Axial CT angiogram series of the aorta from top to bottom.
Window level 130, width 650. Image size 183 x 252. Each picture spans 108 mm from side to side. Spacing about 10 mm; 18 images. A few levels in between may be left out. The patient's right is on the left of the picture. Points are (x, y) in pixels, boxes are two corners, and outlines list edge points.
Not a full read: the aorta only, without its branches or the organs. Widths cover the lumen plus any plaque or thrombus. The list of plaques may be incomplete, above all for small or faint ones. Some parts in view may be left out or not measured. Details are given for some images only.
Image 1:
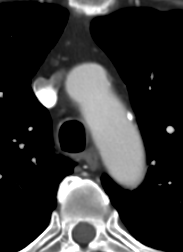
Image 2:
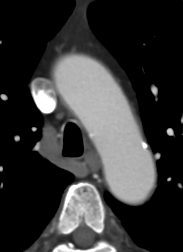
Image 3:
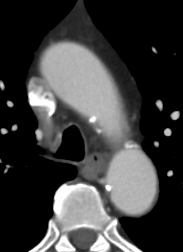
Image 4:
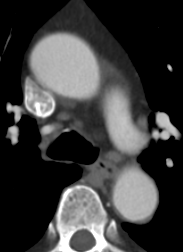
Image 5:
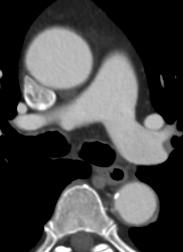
Image 2. Aortic arch outline (68, 57) (83, 57) (92, 60) (109, 75) (118, 87) (131, 114) (139, 137) (151, 159) (152, 182) (147, 193) (141, 199) (129, 201) (120, 198) (112, 191) (107, 180) (106, 167) (93, 137) (60, 92) (57, 84) (57, 70) (60, 62): no aneurysm, dissection or stenosis, cut lengthwise, about 29 mm wide. Calcified plaque: (144, 145).
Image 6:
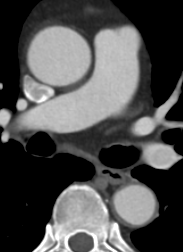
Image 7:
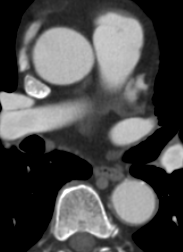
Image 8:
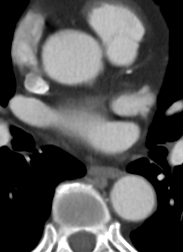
Image 7. Ascending aorta (35, 28)-(92, 83): no aneurysm, dissection or stenosis, diameter about 34 mm. Descending aorta (113, 181)-(153, 223): not aneurysmal, dissected or narrowed, measuring 25 by 24 mm.
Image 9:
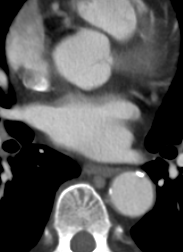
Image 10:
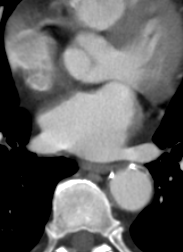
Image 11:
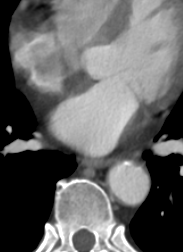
Image 11. Descending aorta (110, 161)-(147, 202): single lumen, without aneurysm or stenosis, 25 x 21 mm.
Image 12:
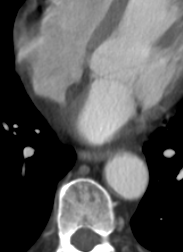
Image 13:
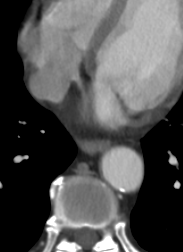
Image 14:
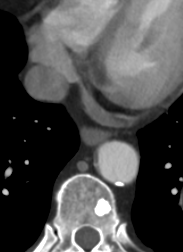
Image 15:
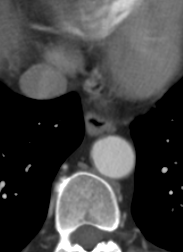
Image 12. Descending aorta (107, 154)-(145, 197): single lumen, without aneurysm or stenosis, measuring 26 by 22 mm.
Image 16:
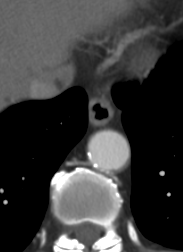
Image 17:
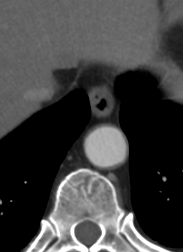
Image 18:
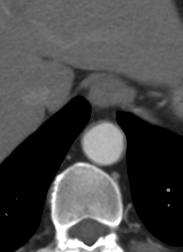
Image 17. Descending aorta (86, 127)-(124, 165): single lumen, without aneurysm or stenosis, about 23 mm across.
Conclusion:
Borderline calibre of the ascending aorta, seen from images 5 to 6. No dissection or stenosis on these images. Atherosclerosis, with calcified and non-calcified wall material.